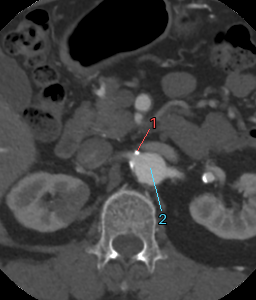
Transverse CT angiogram image through the abdomen.
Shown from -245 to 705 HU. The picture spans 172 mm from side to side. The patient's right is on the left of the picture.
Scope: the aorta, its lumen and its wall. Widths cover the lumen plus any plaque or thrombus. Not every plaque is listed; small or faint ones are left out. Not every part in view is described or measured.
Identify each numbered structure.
1. Wall calcification in the abdominal aorta.
2. Contrast-filled lumen of the abdominal aorta.
No aneurysm, dissection or stenosis here. Aortic wall calcification.